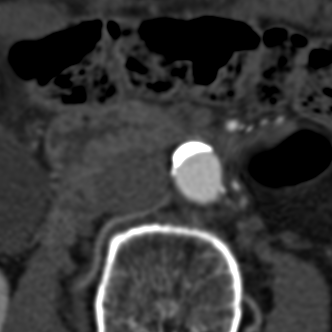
CT angiogram of the abdomen, axial slice.
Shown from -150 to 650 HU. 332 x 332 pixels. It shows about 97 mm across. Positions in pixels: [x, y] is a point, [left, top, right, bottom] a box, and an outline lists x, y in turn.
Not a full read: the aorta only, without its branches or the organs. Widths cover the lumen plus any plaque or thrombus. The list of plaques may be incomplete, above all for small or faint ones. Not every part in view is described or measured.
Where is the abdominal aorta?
Outline [184, 141, 207, 143, 217, 150, 224, 190, 215, 199, 191, 199, 172, 176, 172, 153].
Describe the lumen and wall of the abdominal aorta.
Contrast-filled lumen: outline [205, 152, 217, 157, 223, 188, 215, 199, 191, 199, 176, 179, 181, 176, 186, 159]. Wall calcification: [193, 147], on the right anterior side.
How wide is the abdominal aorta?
Short axis about 14 mm (oblique cut).
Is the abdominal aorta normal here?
No aneurysm, dissection or stenosis.